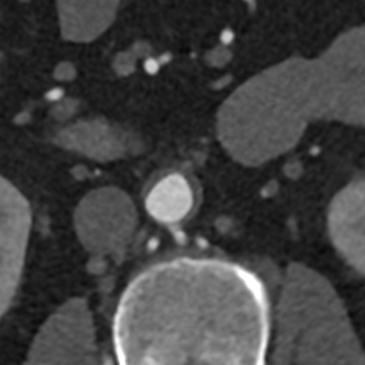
Axial CT angiogram image of the abdomen.
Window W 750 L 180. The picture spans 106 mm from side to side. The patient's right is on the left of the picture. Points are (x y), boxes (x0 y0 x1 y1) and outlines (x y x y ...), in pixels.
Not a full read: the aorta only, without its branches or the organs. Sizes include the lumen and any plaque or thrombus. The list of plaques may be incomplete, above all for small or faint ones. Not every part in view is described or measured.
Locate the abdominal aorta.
Outline (166 172 185 172 197 183 197 203 175 224 162 224 145 209 150 183).
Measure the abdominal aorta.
17 x 14 mm.
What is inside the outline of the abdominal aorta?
Lumen: near 350 HU.
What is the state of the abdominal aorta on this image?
No aneurysm, dissection or stenosis.